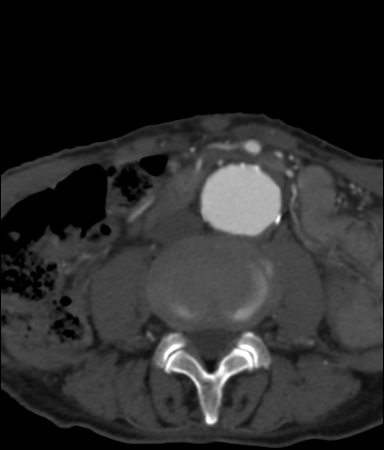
Transverse CT angiography image through the abdomen.
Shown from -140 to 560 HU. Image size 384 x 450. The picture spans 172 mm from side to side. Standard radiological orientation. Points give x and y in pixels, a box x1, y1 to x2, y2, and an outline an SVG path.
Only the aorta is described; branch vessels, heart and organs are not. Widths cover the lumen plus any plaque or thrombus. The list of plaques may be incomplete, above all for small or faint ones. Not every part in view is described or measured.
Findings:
Abdominal aorta x1=201 y1=165 x2=279 y2=236: aneurysmal, 37 x 32 mm. Calcified plaque: (x=277, y=219), along the left posterior wall.
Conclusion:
Aneurysm of the abdominal aorta. Calcified plaque.